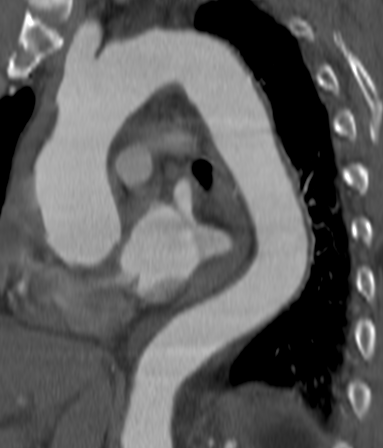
CT angiogram, oblique sagittal view along the aortic arch.
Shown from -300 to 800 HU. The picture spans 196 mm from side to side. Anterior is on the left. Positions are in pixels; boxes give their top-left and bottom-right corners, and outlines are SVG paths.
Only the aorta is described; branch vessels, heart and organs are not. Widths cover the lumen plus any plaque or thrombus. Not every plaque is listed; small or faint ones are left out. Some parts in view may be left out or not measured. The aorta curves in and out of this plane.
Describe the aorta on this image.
Aorta from the ascending part to the descending thoracic part outline M153 29L192 31L218 41L251 78L274 145L299 185L311 238L304 283L176 387L171 447H123L144 351L171 320L242 279L258 254L244 194L200 110L174 80L131 111L107 147L118 241H47L34 197V168L57 123L65 63Z: borderline in width in the ascending part, below aneurysm size; no dissection or stenosis, greatest width here about 38 mm. Non-calcified plaque or thrombus: outline M277 146L281 147L283 156L291 168L290 172L294 174L299 185L303 209L296 200L292 183L286 174L287 171L281 161Z, near 80 HU.